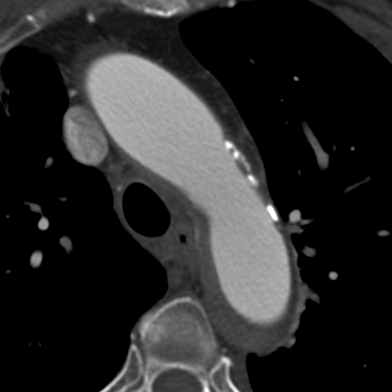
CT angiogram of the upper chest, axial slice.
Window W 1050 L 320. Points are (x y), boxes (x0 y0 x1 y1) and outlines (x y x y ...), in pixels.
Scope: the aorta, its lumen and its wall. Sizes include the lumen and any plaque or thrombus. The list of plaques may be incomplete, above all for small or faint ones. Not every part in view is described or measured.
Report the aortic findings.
[{"segment": "aortic arch", "location": "outline (117 53 155 64 191 91 237 142 262 180 279 214 279 230 297 281 295 323 274 346 241 348 214 325 203 294 192 221 169 189 150 180 119 149 99 118 88 93 88 74 95 62)", "finding": "non-enhancing thickening of the wall", "patent lumen": "outline (123 54 129 60 136 56 155 64 202 102 220 127 235 166 274 221 288 259 288 297 274 319 254 321 232 306 216 270 210 215 186 189 131 156 99 118 88 93 88 74 99 60), taking 75% of the vessel's area", "wall thickening": "outline (142 166 186 190 191 200 209 215 211 253 220 286 231 306 245 318 254 322 274 320 287 305 289 272 295 272 295 323 279 343 261 350 241 348 214 325 203 294 192 221 174 194 150 180 141 171); (262 194)", "wall calcification": "(228 145); (251 178); (273 214)"}]